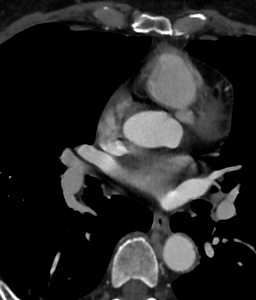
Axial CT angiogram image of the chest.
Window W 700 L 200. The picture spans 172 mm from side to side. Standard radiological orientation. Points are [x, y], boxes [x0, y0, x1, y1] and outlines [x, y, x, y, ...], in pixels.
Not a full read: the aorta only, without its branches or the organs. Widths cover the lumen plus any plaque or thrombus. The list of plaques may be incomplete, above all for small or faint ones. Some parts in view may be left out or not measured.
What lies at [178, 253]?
Lumen of the descending aorta.
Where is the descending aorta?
[164, 234, 198, 270].
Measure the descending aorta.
Diameter about 24 mm.
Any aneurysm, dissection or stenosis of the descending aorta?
No aneurysm, dissection or stenosis.
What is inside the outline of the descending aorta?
Lumen: near 300 HU.